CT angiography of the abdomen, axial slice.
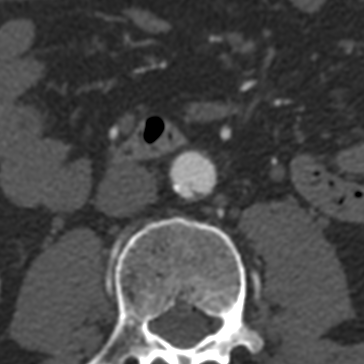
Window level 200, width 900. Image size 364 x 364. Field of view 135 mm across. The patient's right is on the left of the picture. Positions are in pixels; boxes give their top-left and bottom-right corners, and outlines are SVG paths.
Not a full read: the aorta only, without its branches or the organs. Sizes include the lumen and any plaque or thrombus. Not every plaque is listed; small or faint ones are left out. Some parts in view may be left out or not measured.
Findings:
Abdominal aorta x1=174 y1=154 x2=213 y2=198: not aneurysmal, dissected or narrowed, measuring 17 by 15 mm. Non-calcified wall material: (x=196, y=194), on the posterior side, about 90 HU. Wall calcification: (x=177, y=187), along the right posterior wall.
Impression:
No aneurysm, dissection or stenosis here. Atherosclerosis, with calcified and non-calcified wall material.